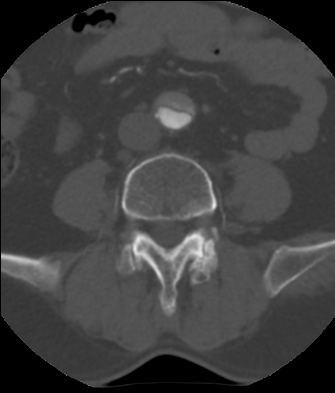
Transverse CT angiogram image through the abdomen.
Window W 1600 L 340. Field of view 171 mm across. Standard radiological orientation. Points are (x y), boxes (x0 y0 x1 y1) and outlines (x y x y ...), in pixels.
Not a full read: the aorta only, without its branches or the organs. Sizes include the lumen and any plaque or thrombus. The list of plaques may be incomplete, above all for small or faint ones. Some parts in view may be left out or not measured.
Findings:
Abdominal aorta outline (164 90 179 90 190 98 194 117 192 123 184 131 172 133 158 127 152 121 152 100): dissection, diameter about 23 mm. True lumen: outline (160 107 167 107 179 112 185 111 190 115 190 120 178 129 165 126 155 116), on the posterior side, near 580 HU. False lumen: (156 121), on the right posterior side; (176 100), on the anterior side.
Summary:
Dissection of the abdominal aorta.